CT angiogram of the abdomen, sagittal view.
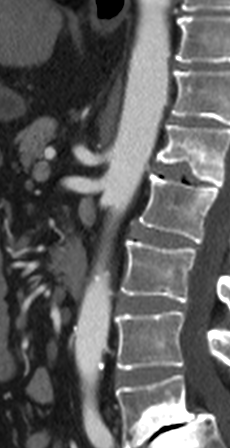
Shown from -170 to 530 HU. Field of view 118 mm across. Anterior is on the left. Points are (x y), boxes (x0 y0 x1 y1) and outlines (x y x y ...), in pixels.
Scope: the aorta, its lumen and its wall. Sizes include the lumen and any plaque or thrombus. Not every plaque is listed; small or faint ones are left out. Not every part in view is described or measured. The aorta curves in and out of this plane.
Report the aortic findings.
Aorta from the descending thoracic part to the abdominal part outline (142 0 168 0 161 12 168 53 165 58 165 100 160 108 150 153 139 178 122 209 116 209 113 204 103 202 102 197 105 176 111 164 110 153 121 131 131 60 143 22): not aneurysmal, dissected or narrowed, greatest width here about 20 mm.
Abdominal aorta (71 273 108 379): not aneurysmal, dissected or narrowed, up to about 15 mm wide on this picture. Wall calcification: (101 366).